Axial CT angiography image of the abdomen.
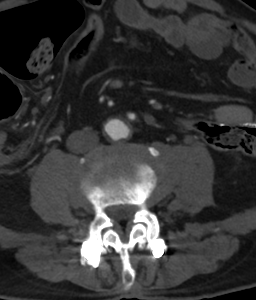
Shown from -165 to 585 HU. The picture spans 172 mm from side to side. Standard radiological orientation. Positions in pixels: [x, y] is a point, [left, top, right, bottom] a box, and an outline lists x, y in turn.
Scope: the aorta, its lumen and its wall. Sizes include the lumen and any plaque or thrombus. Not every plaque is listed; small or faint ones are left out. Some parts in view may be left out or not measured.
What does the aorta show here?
Abdominal aorta outline [115, 113, 125, 115, 131, 121, 133, 127, 131, 137, 125, 143, 119, 145, 109, 143, 103, 137, 101, 131, 103, 121, 109, 115]: wall thickened by plaque or thrombus, with at most mild narrowing of the lumen, measuring 22 by 22 mm. Contrast-filled lumen: outline [114, 119, 121, 121, 127, 127, 129, 131, 125, 137, 113, 139, 105, 130, 106, 124], taking 45% of the vessel's area, near 290 HU. Non-calcified plaque or thrombus: [126, 121], nearly circumferential, about 20 HU.